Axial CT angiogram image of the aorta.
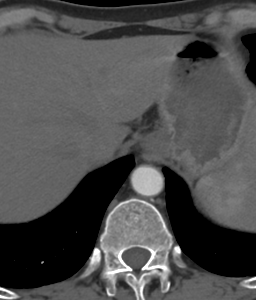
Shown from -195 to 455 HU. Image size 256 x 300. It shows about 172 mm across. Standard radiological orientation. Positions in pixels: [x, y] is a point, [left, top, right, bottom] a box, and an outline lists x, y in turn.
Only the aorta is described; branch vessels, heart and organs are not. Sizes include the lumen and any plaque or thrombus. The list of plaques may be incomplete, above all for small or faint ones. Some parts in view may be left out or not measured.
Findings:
Aorta outline [139, 168, 151, 168, 159, 174, 161, 178, 161, 187, 157, 192, 153, 194, 142, 194, 134, 187, 133, 174]: single lumen, without aneurysm or stenosis, diameter about 19 mm.
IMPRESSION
No aneurysm, dissection or stenosis here.